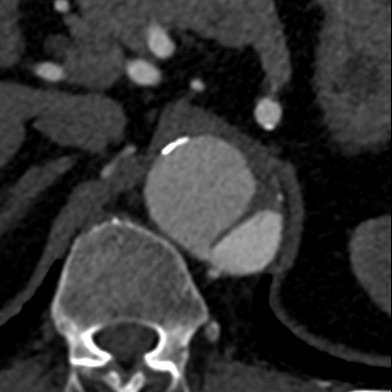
CT angiography of the aorta, axial slice.
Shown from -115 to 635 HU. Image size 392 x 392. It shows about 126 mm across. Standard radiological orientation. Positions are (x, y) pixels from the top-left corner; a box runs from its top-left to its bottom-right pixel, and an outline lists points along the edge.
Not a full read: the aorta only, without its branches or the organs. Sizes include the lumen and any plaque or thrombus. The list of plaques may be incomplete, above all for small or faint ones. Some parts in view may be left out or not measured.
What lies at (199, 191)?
False lumen of the aorta.
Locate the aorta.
Outline (178, 135) (210, 135) (240, 145) (262, 162) (279, 186) (281, 239) (272, 259) (262, 269) (249, 273) (215, 271) (151, 217) (146, 202) (149, 172) (163, 146).
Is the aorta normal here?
Dissected, with a true and a false lumen.
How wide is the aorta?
50 x 38 mm.
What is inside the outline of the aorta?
True lumen: outline (263, 210) (281, 215) (281, 239) (272, 259) (262, 269) (249, 273) (215, 271) (213, 264) (203, 258) (205, 249), along the left posterior wall, near 330 HU. False lumen: (199, 191), along the right anterior wall, near 220 HU. Non-calcified plaque or thrombus: outline (242, 149) (252, 152) (278, 185) (270, 208) (257, 211) (247, 219) (242, 215) (257, 183) (246, 166), on the left side, about 40 HU. Wall calcification: (170, 147), along the right anterior wall.